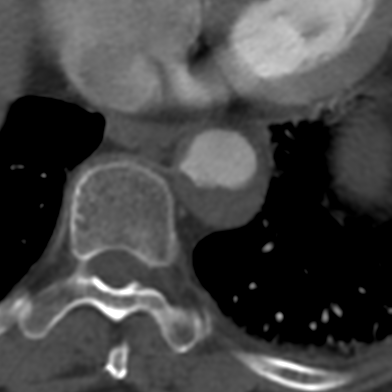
CT angiography of the chest, axial slice.
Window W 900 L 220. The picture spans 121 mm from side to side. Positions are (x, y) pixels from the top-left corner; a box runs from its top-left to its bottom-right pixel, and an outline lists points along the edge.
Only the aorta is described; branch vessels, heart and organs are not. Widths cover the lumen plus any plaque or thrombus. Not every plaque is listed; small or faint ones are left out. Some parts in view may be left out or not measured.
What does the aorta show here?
Descending aorta: outline (207, 130) (236, 132) (262, 158) (264, 189) (260, 198) (251, 209) (235, 218) (210, 218) (200, 213) (189, 204) (181, 189) (178, 163) (194, 138)
- finding: dissected, with a true and a false lumen
- size: 28 x 26 mm
- true lumen: outline (207, 130) (218, 147) (222, 138) (229, 138) (235, 132) (249, 148) (253, 162) (244, 181) (231, 185) (209, 183) (199, 177) (195, 179) (181, 168) (191, 155) (191, 142), on the anterior side, about 280 HU
- false lumen: outline (253, 145) (264, 167) (264, 189) (256, 204) (235, 218) (210, 218) (194, 209) (181, 189) (181, 172) (198, 184) (205, 180) (216, 184) (220, 195) (224, 186) (244, 182) (250, 176), along the posterior wall, about 30 HU